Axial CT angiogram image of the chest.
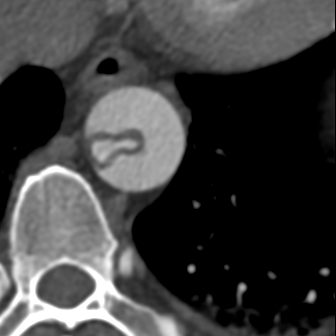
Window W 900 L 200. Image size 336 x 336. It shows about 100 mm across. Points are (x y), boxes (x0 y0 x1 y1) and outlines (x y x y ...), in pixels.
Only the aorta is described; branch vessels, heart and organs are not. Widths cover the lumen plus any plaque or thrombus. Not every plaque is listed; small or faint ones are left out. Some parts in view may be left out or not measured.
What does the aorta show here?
Descending thoracic aorta (87 89 183 189): dissection, with two lumens, measuring 31 by 28 mm. True lumen: (103 149), on the right side. False lumen: (149 115), around most of the circumference, about 330 HU.